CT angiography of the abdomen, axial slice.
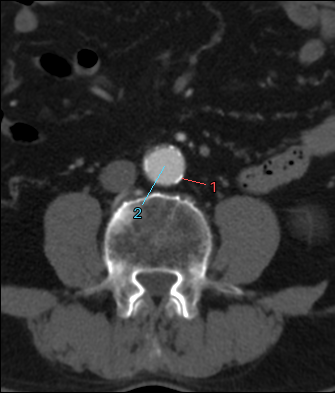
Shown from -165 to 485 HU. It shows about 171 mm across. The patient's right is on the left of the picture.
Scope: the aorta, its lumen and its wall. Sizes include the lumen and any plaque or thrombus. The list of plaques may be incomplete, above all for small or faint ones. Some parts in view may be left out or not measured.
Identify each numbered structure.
1. Wall calcification in the abdominal aorta.
2. Lumen of the abdominal aorta.
No aneurysm, dissection or stenosis here. Calcified plaque.